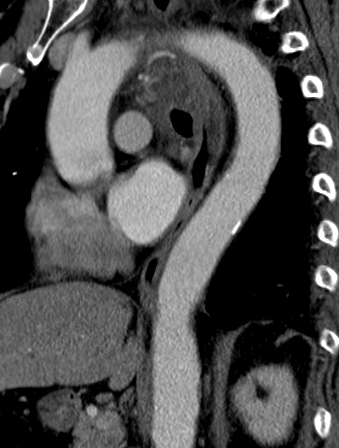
Oblique sagittal (candy-cane) CT angiography reformat of the thoracic aorta.
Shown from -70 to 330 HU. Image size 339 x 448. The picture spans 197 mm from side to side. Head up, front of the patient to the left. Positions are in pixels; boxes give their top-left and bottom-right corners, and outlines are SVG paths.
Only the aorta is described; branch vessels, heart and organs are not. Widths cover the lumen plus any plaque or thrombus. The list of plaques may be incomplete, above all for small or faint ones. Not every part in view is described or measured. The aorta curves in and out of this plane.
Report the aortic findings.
Aorta from the ascending part to the arch outline M86 40L91 50L113 40L121 43L123 40L124 43L136 45L134 53L136 61L123 73V78L111 95L106 119L99 134L97 154H53L48 138V122L55 89L66 66L68 51Z: no dissection or stenosis seen; the true width is hard to judge on this cut, up to about 32 mm wide on this picture.
Aorta from the arch to the diaphragm outline M185 31L225 35L247 45L266 67L281 108V149L256 207L218 255L188 313L200 381L193 443L156 447L151 435L152 339L160 280L177 239L223 175L240 139L226 80L174 42Z: not aneurysmal, dissected or narrowed, only partly in this plane. Non-calcified wall material: (x=232, y=157), near 40 HU.